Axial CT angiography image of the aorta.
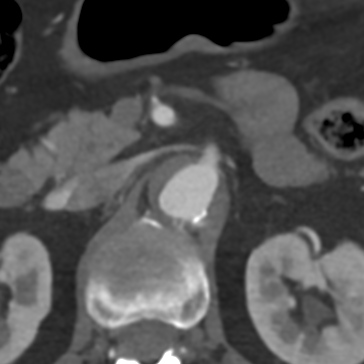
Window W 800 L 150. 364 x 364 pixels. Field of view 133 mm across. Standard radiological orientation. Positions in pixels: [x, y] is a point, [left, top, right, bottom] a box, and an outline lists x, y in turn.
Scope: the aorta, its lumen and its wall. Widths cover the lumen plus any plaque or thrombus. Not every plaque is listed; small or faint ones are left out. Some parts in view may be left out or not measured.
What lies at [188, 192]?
Contrast-filled lumen of the aorta.
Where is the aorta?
[150, 155, 226, 231].
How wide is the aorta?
29 x 27 mm.
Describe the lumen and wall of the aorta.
Contrast-filled lumen: outline [202, 160, 210, 162, 216, 171, 216, 185, 207, 207, 185, 220, 168, 214, 159, 201, 162, 191, 176, 173], about 320 HU. Non-calcified wall material: [164, 174], along the right wall; [217, 205], on the left posterior side. Wall calcification: [196, 219], along the posterior wall.
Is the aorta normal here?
Mildly dilated; no dissection or stenosis.